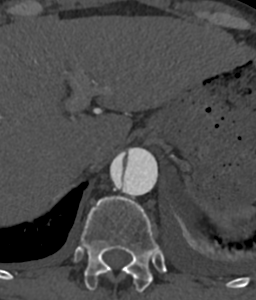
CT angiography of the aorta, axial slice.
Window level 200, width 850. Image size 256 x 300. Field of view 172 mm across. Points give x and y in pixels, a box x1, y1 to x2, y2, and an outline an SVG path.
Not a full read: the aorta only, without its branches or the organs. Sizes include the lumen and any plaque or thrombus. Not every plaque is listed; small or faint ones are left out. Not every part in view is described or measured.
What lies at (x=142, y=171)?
False lumen of the aorta.
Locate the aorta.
x1=110 y1=148 x2=157 y2=195.
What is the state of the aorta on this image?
Dissection.
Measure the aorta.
About 32 mm across.
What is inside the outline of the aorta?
True lumen: outline M122 152L125 153L122 158L121 181H123L126 169L128 171V176L122 186L118 188L111 177L110 167L113 160Z, along the right wall, near 370 HU. False lumen: outline M134 149L149 152L154 158L157 167L156 180L152 187L148 191L136 195L129 194L122 190L129 176L127 167L129 150Z, along the left wall, about 370 HU.